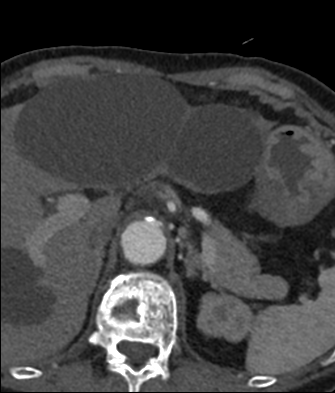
Axial CT angiography image of the abdomen.
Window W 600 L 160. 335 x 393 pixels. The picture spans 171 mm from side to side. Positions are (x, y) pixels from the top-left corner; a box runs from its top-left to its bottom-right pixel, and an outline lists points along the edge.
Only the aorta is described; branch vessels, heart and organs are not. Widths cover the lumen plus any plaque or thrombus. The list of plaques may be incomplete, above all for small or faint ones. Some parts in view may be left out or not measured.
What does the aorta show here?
Abdominal aorta outline (142, 217) (160, 221) (164, 225) (167, 237) (163, 254) (154, 262) (134, 264) (124, 255) (122, 233) (131, 223): no aneurysm, dissection or stenosis, 25 x 23 mm. Calcified plaque: (149, 219), along the anterior wall.